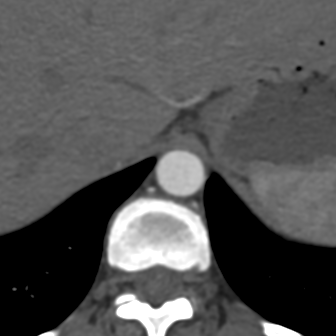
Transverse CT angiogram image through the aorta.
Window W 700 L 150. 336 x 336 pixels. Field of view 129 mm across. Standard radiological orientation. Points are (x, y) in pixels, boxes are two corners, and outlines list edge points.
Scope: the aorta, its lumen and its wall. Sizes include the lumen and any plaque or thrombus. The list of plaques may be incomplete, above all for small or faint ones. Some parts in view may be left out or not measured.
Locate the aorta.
(157, 151)-(204, 195).
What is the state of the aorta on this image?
Normal.
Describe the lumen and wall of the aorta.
Lumen: near 320 HU.
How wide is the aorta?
About 18 mm across.